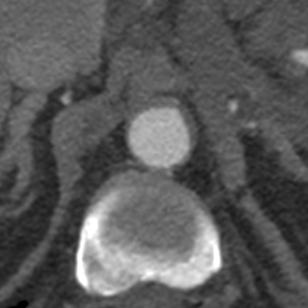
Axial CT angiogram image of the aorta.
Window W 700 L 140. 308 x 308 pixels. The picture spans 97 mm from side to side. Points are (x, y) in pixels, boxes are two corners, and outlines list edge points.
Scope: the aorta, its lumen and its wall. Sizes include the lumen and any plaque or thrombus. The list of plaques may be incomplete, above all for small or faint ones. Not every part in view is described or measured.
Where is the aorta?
Outline (155, 96) (172, 96) (184, 102) (198, 126) (198, 141) (170, 165) (146, 163) (133, 150) (127, 129) (131, 113).
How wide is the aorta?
22 x 21 mm.
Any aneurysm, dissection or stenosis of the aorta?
Single lumen, without aneurysm or stenosis.
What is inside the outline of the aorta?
Contrast-filled lumen: (159, 137). Non-calcified wall material: outline (155, 96) (163, 96) (171, 107) (146, 110) (132, 123) (127, 122) (131, 113), along the right anterior wall; outline (180, 102) (190, 108) (198, 126) (198, 141) (192, 147) (175, 109), along the left wall.